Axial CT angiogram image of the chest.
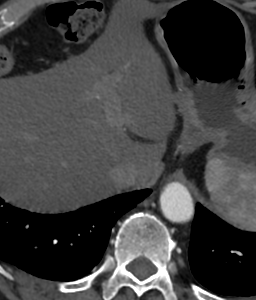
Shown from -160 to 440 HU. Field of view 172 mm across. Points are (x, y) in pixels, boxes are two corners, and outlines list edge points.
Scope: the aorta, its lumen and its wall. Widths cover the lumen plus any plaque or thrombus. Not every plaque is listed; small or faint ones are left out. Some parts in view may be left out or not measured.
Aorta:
Descending aorta (161, 183)-(191, 220): not aneurysmal, dissected or narrowed, short axis about 20 mm (oblique cut).
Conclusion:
No aneurysm, dissection or stenosis here.